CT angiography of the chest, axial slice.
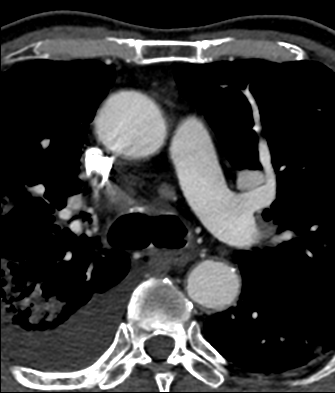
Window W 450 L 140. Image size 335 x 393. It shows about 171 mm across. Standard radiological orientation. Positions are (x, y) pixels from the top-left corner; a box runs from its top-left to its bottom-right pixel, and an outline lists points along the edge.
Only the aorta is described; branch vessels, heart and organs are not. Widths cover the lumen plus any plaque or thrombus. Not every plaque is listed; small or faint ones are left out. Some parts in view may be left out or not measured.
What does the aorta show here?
Ascending aorta: (96, 92)-(165, 156)
- finding: borderline in width, below aneurysm size; no dissection or stenosis
- size: 36 x 33 mm
- lumen: near 240 HU
Descending thoracic aorta: (187, 261)-(237, 307)
- finding: not aneurysmal, dissected or narrowed
- size: diameter about 25 mm
- calcified plaque: (232, 270), on the left anterior side